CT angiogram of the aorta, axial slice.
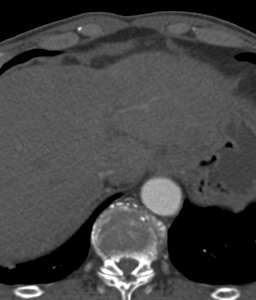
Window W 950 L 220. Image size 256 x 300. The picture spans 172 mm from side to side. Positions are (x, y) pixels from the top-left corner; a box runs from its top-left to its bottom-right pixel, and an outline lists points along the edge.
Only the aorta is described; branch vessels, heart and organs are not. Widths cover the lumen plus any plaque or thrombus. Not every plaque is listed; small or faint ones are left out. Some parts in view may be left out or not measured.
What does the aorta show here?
[{"segment": "aorta", "location": "outline (153, 179) (167, 179) (179, 189) (180, 198) (178, 207) (171, 214) (154, 212) (144, 203) (142, 189) (148, 181)", "finding": "single lumen, without aneurysm or stenosis", "size": "measuring 27 by 24 mm", "patent lumen": "about 360 HU"}]